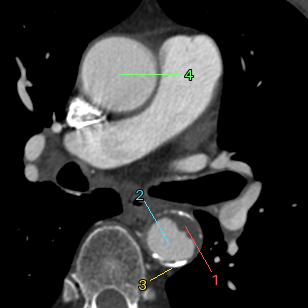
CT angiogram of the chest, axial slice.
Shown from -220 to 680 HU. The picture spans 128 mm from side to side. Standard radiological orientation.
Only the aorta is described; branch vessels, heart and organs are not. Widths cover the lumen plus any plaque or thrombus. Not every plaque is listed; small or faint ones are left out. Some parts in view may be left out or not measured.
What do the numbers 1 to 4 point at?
1. Wall thickening in the descending aorta.
2. Contrast-filled lumen of the descending aorta.
3. Calcified plaque in the descending aorta.
4. Contrast-filled lumen of the ascending aorta.
Non-enhancing wall thickening of the descending aorta. Aortic wall calcification.